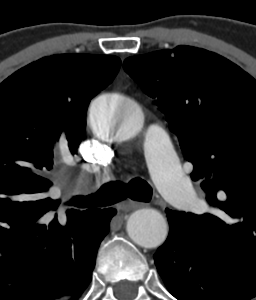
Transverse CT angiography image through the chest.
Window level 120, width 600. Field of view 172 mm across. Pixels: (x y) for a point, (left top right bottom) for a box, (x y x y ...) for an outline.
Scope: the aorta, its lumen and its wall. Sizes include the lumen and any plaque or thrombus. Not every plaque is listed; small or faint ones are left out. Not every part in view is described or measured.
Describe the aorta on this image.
Ascending aorta (88 93 143 142): borderline calibre; not dissected or narrowed, diameter about 36 mm. Contrast-filled lumen: near 260 HU.
Descending thoracic aorta (126 208 166 247): no aneurysm, dissection or stenosis, about 27 mm across.